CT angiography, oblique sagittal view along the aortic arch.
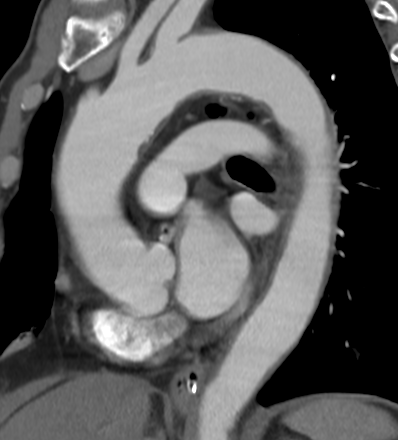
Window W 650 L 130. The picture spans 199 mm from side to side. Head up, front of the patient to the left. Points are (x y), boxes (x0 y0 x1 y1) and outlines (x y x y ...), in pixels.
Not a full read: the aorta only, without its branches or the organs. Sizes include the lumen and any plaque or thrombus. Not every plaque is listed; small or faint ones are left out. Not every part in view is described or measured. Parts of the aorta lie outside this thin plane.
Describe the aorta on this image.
Aorta from the ascending part to the descending thoracic part (59 34 336 439): wider than usual in the descending part. Non-calcified wall material: outline (282 239 287 239 288 243 278 262 277 257); outline (285 128 291 132 295 143 299 145 306 157 304 193 297 210 294 209 294 162 289 148 289 137 284 132); outline (324 109 330 110 329 119 334 125 332 135 336 138 336 238 328 287 323 293 319 293 331 228 329 223 331 220 329 211 331 172 327 166 329 140 325 133).